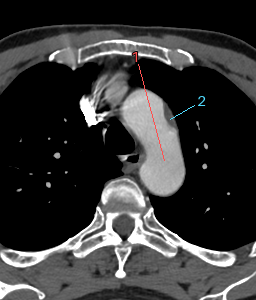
Axial CT angiography image of the upper chest.
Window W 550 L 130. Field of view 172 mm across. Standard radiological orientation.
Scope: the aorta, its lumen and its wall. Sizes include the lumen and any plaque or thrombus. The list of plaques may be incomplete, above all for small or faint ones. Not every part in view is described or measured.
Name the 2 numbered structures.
1. Lumen of the aortic arch.
2. Non-calcified plaque or thrombus in the aortic arch.
No aneurysm, dissection or stenosis here. Atherosclerosis, with non-calcified plaque or thrombus.